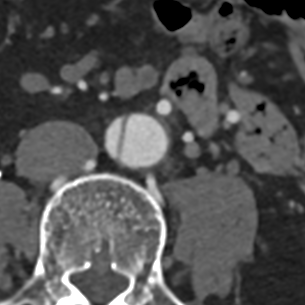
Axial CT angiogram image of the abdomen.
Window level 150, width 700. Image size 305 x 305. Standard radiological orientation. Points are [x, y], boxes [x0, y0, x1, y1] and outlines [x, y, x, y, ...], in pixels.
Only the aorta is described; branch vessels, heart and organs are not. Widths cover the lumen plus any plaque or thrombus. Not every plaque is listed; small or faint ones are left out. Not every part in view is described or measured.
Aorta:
Abdominal aorta [104, 114, 168, 168]: dissection. True lumen: outline [119, 116, 125, 118, 117, 145, 124, 158, 122, 162, 114, 159, 104, 146, 104, 134, 109, 124], on the right side. False lumen: outline [132, 114, 137, 116, 137, 121, 141, 120, 142, 114, 151, 116, 166, 131, 166, 153, 151, 166, 130, 168, 118, 147, 123, 126, 132, 122, 129, 119], on the left side, about 310 HU.
IMPRESSION
Dissection of the abdominal aorta.